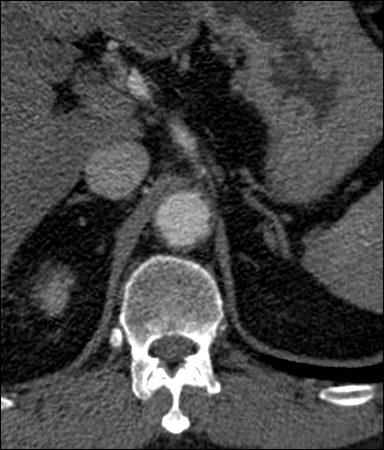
Axial CT angiogram image of the aorta.
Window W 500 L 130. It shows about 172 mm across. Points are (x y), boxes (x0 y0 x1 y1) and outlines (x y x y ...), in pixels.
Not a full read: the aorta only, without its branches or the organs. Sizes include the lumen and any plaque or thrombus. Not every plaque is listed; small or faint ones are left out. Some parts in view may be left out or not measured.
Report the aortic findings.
Aorta (155 189 215 248): wider than usual, about 28 mm across. Patent lumen: outline (179 192 198 194 198 198 204 202 209 213 205 222 207 231 196 235 194 242 171 245 161 227 156 224 156 218 159 206 165 198). Non-calcified wall material: (199 240), on the left posterior side; (211 207), along the left wall.